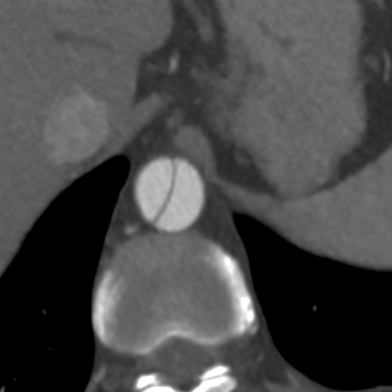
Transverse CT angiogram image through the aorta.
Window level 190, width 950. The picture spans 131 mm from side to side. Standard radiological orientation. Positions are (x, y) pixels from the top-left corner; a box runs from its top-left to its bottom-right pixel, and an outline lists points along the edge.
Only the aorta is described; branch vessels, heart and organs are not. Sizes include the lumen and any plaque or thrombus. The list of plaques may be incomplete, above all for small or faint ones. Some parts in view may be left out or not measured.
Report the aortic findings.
Aorta outline (156, 158) (186, 160) (203, 183) (201, 210) (180, 231) (160, 231) (142, 215) (136, 201) (138, 174): dissection, 25 x 23 mm. True lumen: outline (156, 158) (176, 160) (177, 166) (169, 200) (159, 216) (148, 221) (136, 201) (136, 180), on the right anterior side. False lumen: outline (179, 162) (193, 167) (203, 183) (201, 210) (184, 229) (160, 231) (154, 222) (174, 192), on the left posterior side, near 390 HU.